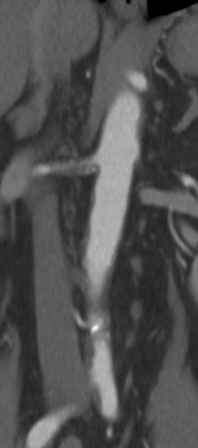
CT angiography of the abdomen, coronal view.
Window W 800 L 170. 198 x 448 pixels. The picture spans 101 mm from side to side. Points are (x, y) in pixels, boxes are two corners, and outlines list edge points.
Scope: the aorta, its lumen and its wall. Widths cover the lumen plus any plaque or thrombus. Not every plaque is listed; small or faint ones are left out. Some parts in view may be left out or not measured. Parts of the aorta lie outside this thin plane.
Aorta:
Aorta from the diaphragm to the abdominal part outline (123, 90) (131, 90) (139, 103) (138, 154) (131, 170) (114, 269) (105, 278) (103, 297) (104, 320) (109, 327) (101, 332) (108, 334) (105, 342) (116, 399) (96, 399) (87, 386) (90, 300) (85, 296) (89, 279) (82, 263) (99, 176) (94, 155) (107, 115): no aneurysm, dissection or stenosis, greatest width here about 20 mm. Contrast-filled lumen: (118, 151). Non-calcified wall material: (89, 362); (90, 382); outline (102, 285) (106, 289) (106, 295) (103, 297) (103, 319) (97, 315) (90, 315) (90, 300) (85, 295) (85, 290) (89, 287) (98, 293). Calcified plaque: (95, 327).
Summary:
No aneurysm, dissection or stenosis here. Atherosclerosis, with calcified and non-calcified wall material.